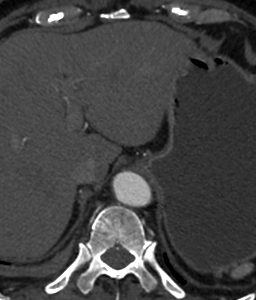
Axial CT angiography image of the aorta.
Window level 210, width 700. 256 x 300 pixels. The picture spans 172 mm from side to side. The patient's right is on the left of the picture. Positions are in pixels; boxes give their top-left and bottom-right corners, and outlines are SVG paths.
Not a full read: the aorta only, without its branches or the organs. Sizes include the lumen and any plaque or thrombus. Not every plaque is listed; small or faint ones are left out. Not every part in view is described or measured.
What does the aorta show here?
Aorta: x1=113 y1=171 x2=150 y2=206
- finding: not aneurysmal, dissected or narrowed
- size: about 22 mm wide, cut at a slant